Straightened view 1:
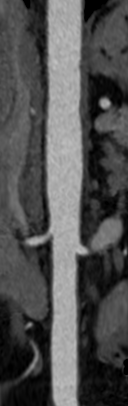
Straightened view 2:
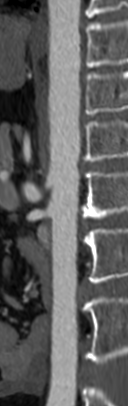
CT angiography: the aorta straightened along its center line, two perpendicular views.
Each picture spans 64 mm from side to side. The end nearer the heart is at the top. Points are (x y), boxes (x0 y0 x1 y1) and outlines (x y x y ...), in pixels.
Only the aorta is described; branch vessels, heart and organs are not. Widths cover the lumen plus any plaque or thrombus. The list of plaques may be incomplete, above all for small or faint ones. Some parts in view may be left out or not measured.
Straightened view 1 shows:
Aorta from the descending thoracic part to the abdominal part: (48 0 81 405)
- finding: single lumen, without aneurysm or stenosis
- size: up to about 16 mm wide on this picture
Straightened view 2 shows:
Aorta from the descending thoracic part to the abdominal part: (49 0 79 405)
- finding: no aneurysm, dissection or stenosis
- size: greatest width here about 15 mm
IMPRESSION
No aneurysm, dissection or stenosis here.